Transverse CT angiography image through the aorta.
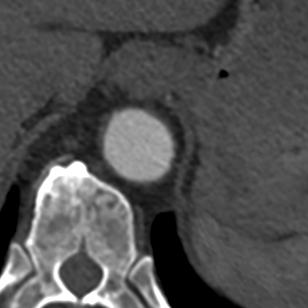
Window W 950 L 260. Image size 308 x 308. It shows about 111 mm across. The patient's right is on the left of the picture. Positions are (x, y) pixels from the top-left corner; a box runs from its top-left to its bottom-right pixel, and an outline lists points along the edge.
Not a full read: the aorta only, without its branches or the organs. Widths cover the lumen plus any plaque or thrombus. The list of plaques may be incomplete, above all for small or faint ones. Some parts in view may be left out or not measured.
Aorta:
Aorta (104, 110)-(172, 180): not aneurysmal, dissected or narrowed, 27 x 24 mm. Lumen: near 370 HU.
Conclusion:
No aneurysm, dissection or stenosis here.